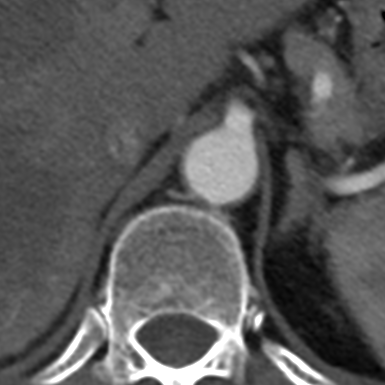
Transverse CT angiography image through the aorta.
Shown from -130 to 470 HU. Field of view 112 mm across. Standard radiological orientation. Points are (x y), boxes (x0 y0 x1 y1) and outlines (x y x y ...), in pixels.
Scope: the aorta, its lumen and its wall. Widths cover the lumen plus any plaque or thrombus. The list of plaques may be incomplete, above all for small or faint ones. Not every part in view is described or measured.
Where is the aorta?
(184 129 257 202).
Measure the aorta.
Diameter about 21 mm.
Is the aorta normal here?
Not aneurysmal, dissected or narrowed.
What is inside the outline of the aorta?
Lumen: about 290 HU.